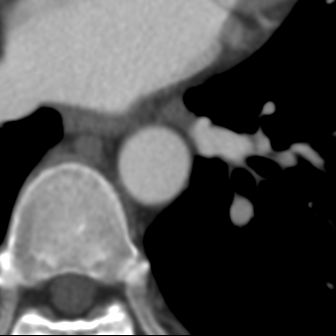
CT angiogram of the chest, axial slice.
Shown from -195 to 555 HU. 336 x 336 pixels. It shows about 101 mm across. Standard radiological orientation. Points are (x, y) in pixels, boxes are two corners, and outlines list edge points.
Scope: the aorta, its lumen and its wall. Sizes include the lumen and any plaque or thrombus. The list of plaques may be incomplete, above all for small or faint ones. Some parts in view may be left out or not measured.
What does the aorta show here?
Descending thoracic aorta outline (146, 127) (164, 127) (187, 150) (182, 184) (166, 200) (157, 202) (144, 202) (132, 195) (119, 170) (126, 143): not aneurysmal, dissected or narrowed, about 22 mm across.